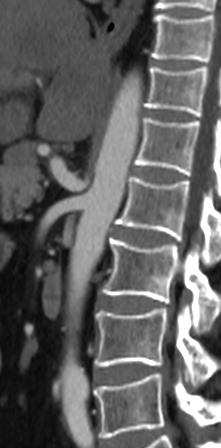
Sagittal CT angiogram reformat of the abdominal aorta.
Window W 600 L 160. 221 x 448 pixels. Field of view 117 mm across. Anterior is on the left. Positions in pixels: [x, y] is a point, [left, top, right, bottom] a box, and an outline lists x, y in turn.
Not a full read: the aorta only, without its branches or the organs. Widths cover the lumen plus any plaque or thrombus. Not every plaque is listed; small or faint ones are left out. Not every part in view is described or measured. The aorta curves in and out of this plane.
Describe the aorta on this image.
Aorta from the diaphragm to the abdominal part outline [130, 82, 135, 82, 134, 86, 138, 89, 137, 122, 121, 195, 105, 229, 101, 249, 92, 263, 94, 268, 88, 293, 67, 294, 66, 271, 68, 266, 73, 265, 78, 229, 97, 175, 105, 136, 121, 92]: no aneurysm, dissection or stenosis, up to about 16 mm wide on this picture. Non-calcified wall material: [69, 283]; [86, 289].
Abdominal aorta [62, 363, 87, 421]: not aneurysmal, dissected or narrowed, only partly in this plane.